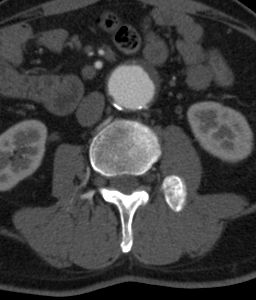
Axial CT angiography image of the abdomen.
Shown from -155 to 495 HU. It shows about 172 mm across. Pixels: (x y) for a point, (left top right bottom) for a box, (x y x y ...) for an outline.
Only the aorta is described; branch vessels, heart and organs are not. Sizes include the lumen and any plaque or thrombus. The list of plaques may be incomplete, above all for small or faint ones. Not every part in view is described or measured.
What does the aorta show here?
Abdominal aorta: (106 58 159 112)
- finding: aneurysmal dilatation
- size: measuring 37 by 35 mm
- lumen: outline (133 65 139 66 147 74 153 84 153 94 144 107 140 104 137 108 121 107 115 103 113 96 109 94 109 79 118 67)
- non-calcified plaque or thrombus: (148 69), on the left anterior side
- wall calcification: (118 107), along the right posterior wall; (140 107), along the left posterior wall